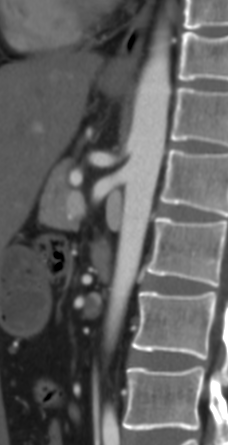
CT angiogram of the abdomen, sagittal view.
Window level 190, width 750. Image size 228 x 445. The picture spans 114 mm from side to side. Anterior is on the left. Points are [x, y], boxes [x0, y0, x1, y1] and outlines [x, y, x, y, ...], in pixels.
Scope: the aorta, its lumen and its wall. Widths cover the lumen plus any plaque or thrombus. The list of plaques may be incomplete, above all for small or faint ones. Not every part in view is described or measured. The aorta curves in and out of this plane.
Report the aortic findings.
[{"segment": "aorta from the diaphragm to the abdominal part", "location": "outline [159, 32, 165, 32, 168, 60, 166, 74, 169, 95, 165, 118, 164, 148, 157, 170, 136, 271, 122, 302, 115, 303, 113, 287, 117, 272, 126, 187, 120, 181, 118, 170, 129, 160, 129, 154, 125, 153, 125, 144, 132, 128, 137, 90, 144, 70, 152, 57]", "finding": "unremarkable", "size": "up to about 18 mm wide on this picture"}]